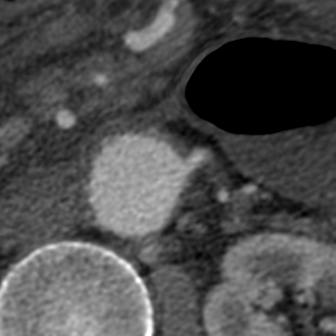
CT angiography of the abdomen, axial slice.
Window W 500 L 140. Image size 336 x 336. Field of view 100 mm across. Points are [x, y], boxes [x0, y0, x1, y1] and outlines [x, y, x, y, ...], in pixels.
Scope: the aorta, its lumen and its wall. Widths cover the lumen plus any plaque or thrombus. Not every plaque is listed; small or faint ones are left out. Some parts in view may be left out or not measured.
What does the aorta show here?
Abdominal aorta [77, 118, 196, 239]: aneurysmal, 36 x 35 mm. Patent lumen: outline [130, 131, 156, 135, 181, 158, 189, 159, 187, 184, 178, 193, 178, 202, 167, 222, 139, 239, 105, 230, 95, 220, 86, 190, 93, 159, 102, 150, 101, 142]. Non-calcified wall material: outline [132, 118, 168, 127, 187, 146, 189, 155, 181, 157, 155, 128, 118, 133, 99, 143, 101, 150, 90, 163, 90, 179, 82, 186, 77, 173, 86, 146, 105, 127], on the anterior side; outline [192, 171, 196, 173, 194, 193, 187, 209, 172, 222, 172, 209], on the left side.